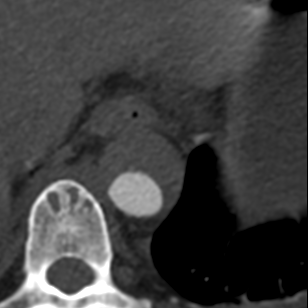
Transverse CT angiogram image through the chest.
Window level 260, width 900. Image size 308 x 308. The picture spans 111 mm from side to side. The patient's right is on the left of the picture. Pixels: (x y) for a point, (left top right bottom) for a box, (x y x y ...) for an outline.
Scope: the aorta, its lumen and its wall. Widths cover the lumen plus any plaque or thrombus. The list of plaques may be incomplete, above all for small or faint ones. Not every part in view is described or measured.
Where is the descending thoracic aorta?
Outline (131 139 159 141 176 156 181 167 179 195 164 212 153 218 125 216 104 195 104 162 119 145).
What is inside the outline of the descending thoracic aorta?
True lumen: (136 193), on the posterior side, near 390 HU. Non-calcified plaque or thrombus: outline (131 139 159 141 174 154 174 160 181 167 178 174 181 177 179 195 164 212 160 210 162 189 147 173 138 169 123 171 109 186 103 185 104 162 119 145), along the anterior wall.
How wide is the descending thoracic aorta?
Diameter about 29 mm.
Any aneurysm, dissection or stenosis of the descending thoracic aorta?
Dissected segment.